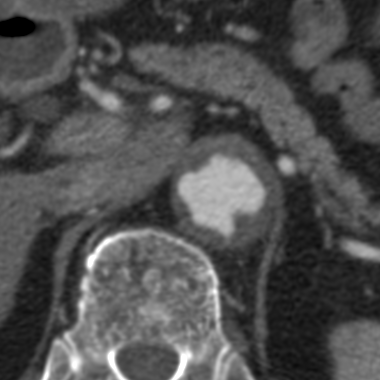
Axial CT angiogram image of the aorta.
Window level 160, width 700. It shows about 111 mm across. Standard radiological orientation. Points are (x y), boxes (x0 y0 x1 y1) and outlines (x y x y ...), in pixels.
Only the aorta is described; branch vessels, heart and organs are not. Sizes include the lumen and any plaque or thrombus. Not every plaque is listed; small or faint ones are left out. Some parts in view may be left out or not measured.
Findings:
Aorta (175 148 272 246): mild dilatation, measuring 29 by 27 mm. Patent lumen: outline (215 156 244 164 266 190 263 204 253 214 237 214 233 218 233 232 228 236 196 225 188 205 177 193 179 178 186 171 210 164). Non-calcified plaque or thrombus: outline (179 200 187 205 193 226 217 231 224 236 224 243 211 243 195 234 193 226 186 225 179 215), along the right posterior wall; outline (216 148 242 152 263 171 268 184 258 181 244 163 217 154 196 170 186 170 193 157), on the anterior side; outline (268 193 272 194 272 204 263 227 247 241 232 243 234 218 253 215), on the left posterior side.
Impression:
Mild dilatation of the aorta. Atherosclerosis, with non-calcified plaque or thrombus.